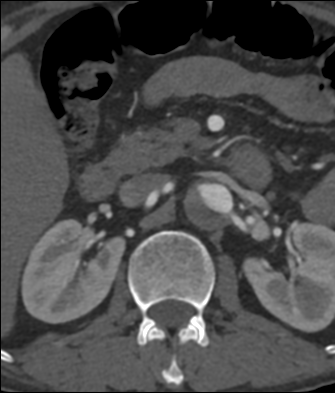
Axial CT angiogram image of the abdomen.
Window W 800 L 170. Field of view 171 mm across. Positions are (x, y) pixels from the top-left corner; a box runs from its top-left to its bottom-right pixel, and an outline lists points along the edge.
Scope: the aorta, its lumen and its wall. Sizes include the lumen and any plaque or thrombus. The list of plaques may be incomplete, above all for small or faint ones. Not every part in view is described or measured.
FINDINGS
Abdominal aorta outline (204, 181) (213, 181) (222, 185) (232, 200) (231, 218) (213, 228) (204, 228) (195, 224) (185, 209) (185, 200) (189, 191): dissected, with a true and a false lumen, about 25 mm across. True lumen: outline (200, 185) (223, 186) (230, 194) (231, 208) (228, 211) (220, 211) (211, 207) (200, 194) (198, 189), on the left anterior side. False lumen: outline (195, 185) (199, 194) (211, 208) (230, 213) (219, 226) (213, 228) (198, 226) (187, 215) (185, 200), on the right posterior side, about 40 HU.
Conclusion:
Dissection of the abdominal aorta.